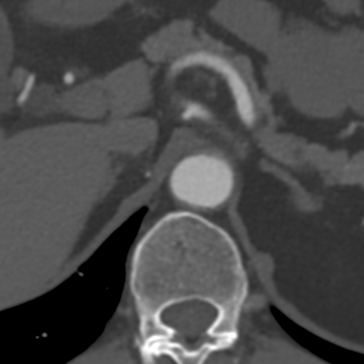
CT angiogram of the aorta, axial slice.
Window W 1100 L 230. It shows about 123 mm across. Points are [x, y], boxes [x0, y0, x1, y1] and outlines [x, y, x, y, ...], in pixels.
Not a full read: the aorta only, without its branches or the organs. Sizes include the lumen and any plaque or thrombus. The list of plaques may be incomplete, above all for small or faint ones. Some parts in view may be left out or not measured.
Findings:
Aorta [170, 151, 234, 207]: single lumen, without aneurysm or stenosis, about 21 mm across. Lumen: about 410 HU.
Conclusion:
No aneurysm, dissection or stenosis here.